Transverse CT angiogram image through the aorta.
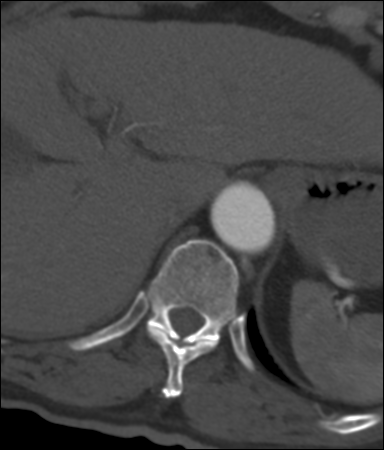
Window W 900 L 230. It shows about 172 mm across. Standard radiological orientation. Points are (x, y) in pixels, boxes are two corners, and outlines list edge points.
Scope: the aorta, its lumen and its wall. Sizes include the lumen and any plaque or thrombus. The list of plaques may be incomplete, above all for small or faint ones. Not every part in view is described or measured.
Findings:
Aorta outline (237, 185) (249, 186) (259, 191) (272, 212) (272, 233) (267, 242) (256, 249) (231, 245) (219, 234) (213, 222) (215, 202) (228, 188): not aneurysmal, dissected or narrowed, 30 x 26 mm.
Conclusion:
No aneurysm, dissection or stenosis here.